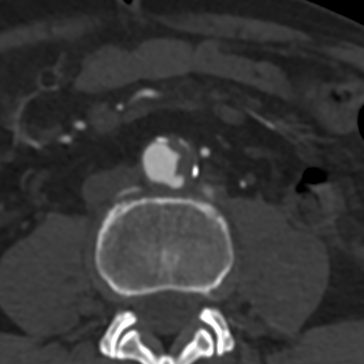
Axial CT angiogram image of the abdomen.
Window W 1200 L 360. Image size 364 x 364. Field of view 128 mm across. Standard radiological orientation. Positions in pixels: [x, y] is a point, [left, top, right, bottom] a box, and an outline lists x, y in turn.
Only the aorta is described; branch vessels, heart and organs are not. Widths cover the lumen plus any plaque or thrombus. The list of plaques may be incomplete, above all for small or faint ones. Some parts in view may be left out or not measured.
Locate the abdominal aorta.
[141, 134, 198, 189].
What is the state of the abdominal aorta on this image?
Single lumen, without aneurysm or stenosis.
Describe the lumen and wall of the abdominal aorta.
Contrast-filled lumen: [160, 162], along the right posterior wall, about 530 HU. Non-calcified plaque or thrombus: [187, 154], on the left side, about 70 HU. Calcified plaque: [195, 171], along the left wall.
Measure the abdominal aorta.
Measuring 20 by 19 mm.